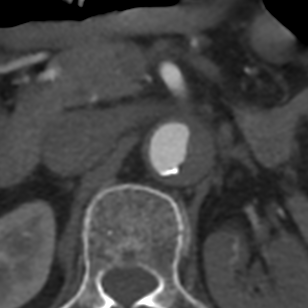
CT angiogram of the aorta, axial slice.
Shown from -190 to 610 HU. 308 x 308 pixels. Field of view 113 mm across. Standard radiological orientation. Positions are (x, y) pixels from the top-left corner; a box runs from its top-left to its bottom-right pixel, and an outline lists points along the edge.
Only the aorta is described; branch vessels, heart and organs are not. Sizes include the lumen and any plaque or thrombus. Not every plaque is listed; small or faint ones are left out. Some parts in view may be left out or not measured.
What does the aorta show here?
Aorta: (142, 115)-(214, 182)
- finding: dissection, with two lumens
- size: measuring 28 by 23 mm
- true lumen: (168, 145), on the right side, near 340 HU
- false lumen: (199, 156), on the left side, near 50 HU